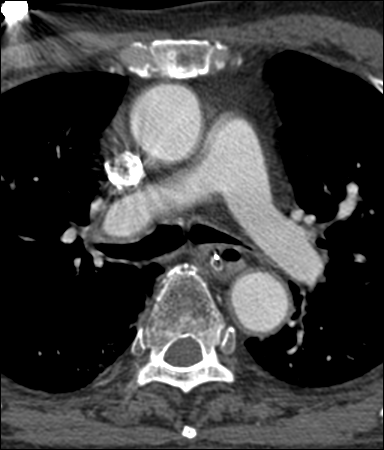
Axial CT angiography image of the chest.
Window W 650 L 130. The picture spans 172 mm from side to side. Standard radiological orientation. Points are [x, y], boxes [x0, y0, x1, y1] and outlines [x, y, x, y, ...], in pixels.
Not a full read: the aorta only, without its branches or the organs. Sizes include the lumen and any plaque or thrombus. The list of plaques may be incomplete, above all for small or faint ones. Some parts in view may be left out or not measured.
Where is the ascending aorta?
[131, 84, 200, 161].
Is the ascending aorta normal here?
Not aneurysmal, dissected or narrowed.
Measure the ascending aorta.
Diameter about 33 mm.
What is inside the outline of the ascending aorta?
Patent lumen: about 300 HU.
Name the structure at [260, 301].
Patent lumen of the descending aorta.
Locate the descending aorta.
[225, 269, 291, 335].
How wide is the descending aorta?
About 30 mm across.
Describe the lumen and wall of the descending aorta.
Patent lumen: outline [258, 272, 272, 276, 282, 286, 287, 299, 285, 316, 269, 330, 253, 330, 246, 327, 240, 321, 232, 300, 237, 279], near 290 HU. Non-calcified plaque or thrombus: outline [228, 288, 231, 288, 230, 299, 234, 312, 249, 333, 240, 330, 228, 317, 225, 309, 225, 294], along the right posterior wall; [280, 279], on the left anterior side.
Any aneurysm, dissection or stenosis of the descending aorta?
No aneurysm, dissection or stenosis.